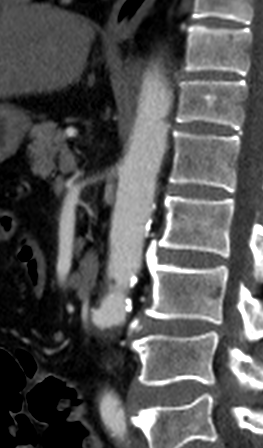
Sagittal CT angiogram reformat of the abdominal aorta.
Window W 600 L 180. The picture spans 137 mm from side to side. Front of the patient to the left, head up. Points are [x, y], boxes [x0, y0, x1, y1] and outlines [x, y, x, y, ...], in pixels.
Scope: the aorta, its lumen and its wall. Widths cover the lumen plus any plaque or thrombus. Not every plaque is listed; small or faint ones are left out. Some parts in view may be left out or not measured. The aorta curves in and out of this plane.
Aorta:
Aorta from the diaphragm to the abdominal part outline [149, 72, 157, 72, 169, 92, 167, 151, 161, 156, 152, 197, 151, 234, 142, 240, 137, 279, 125, 288, 129, 311, 117, 335, 101, 337, 90, 327, 94, 325, 91, 308, 103, 298, 104, 281, 109, 277, 116, 168, 128, 152]: single lumen, without aneurysm or stenosis, cut off-center by this plane. Non-calcified plaque or thrombus: outline [122, 321, 124, 323, 118, 334, 113, 337, 101, 337, 92, 327, 95, 325, 102, 329, 114, 324, 116, 326]. Calcified plaque: [128, 308]; [134, 279]; [147, 226].
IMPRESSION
No aneurysm, dissection or stenosis here. Atherosclerosis, with calcified plaque and non-calcified plaque or thrombus.